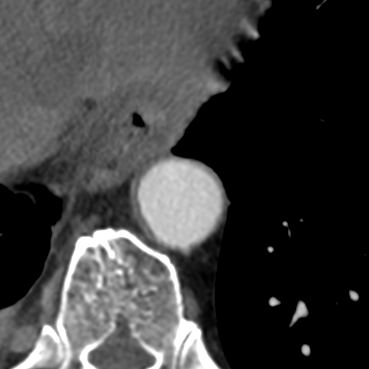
CT angiography of the aorta, axial slice.
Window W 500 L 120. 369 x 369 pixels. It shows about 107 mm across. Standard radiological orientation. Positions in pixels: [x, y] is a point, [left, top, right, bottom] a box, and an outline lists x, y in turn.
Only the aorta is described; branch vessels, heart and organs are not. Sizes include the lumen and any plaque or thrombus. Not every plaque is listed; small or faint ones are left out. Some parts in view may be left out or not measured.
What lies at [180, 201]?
Lumen of the aorta.
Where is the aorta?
[133, 157, 222, 248].
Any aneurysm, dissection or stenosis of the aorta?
No aneurysm, dissection or stenosis.
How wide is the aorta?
About 26 mm across.
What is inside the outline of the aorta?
Lumen: about 260 HU.